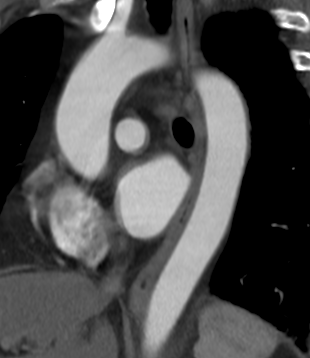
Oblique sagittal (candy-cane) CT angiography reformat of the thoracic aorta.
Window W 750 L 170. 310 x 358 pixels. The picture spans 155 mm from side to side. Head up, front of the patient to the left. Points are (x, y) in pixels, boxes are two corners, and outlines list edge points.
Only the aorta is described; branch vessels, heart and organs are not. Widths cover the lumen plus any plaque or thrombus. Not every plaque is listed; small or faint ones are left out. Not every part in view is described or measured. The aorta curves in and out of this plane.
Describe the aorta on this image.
Aorta from the ascending part to the arch outline (121, 31) (152, 38) (167, 48) (171, 56) (168, 61) (155, 69) (139, 74) (121, 93) (111, 113) (107, 161) (102, 171) (76, 172) (61, 156) (55, 130) (56, 110) (67, 80) (86, 50) (91, 48) (101, 35): not aneurysmal, dissected or narrowed, greatest width here about 28 mm.
Aorta from the descending thoracic part to the diaphragm outline (202, 70) (224, 75) (240, 91) (251, 123) (249, 139) (252, 144) (249, 156) (244, 160) (225, 232) (167, 338) (154, 356) (149, 357) (142, 339) (148, 301) (192, 212) (203, 176) (208, 136) (203, 105) (196, 88) (196, 73): single lumen, without aneurysm or stenosis, greatest width here about 22 mm.